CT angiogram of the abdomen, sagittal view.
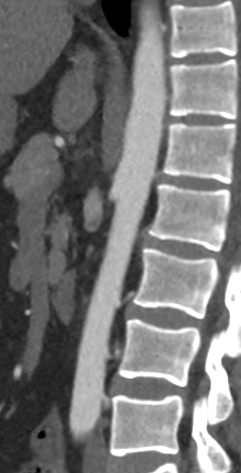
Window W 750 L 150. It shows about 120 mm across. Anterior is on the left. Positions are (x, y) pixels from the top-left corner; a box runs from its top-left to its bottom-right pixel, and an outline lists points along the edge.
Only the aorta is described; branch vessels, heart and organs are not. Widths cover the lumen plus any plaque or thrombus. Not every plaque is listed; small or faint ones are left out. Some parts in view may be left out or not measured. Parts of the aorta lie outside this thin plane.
Aorta:
Aorta from the descending thoracic part to the abdominal part outline (145, 12) (160, 23) (157, 32) (165, 95) (161, 134) (108, 329) (100, 410) (90, 430) (73, 430) (71, 407) (79, 352) (117, 209) (110, 193) (123, 157): normal, up to about 18 mm wide on this picture.
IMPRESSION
Normal aorta here.